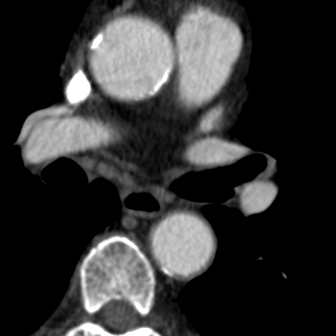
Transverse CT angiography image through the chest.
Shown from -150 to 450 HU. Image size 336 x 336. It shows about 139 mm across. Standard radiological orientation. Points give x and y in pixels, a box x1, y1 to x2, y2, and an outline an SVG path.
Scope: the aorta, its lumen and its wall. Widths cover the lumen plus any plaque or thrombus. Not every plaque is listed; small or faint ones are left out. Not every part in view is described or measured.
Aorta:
Ascending aorta x1=87 y1=17 x2=173 y2=101: not aneurysmal, dissected or narrowed, about 34 mm across. Wall calcification: (x=96, y=42), along the right wall; (x=164, y=78), on the left posterior side.
Descending aorta x1=152 y1=212 x2=212 y2=274: no aneurysm, dissection or stenosis, diameter about 26 mm.
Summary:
No aneurysm, dissection or stenosis here. Calcified plaque.